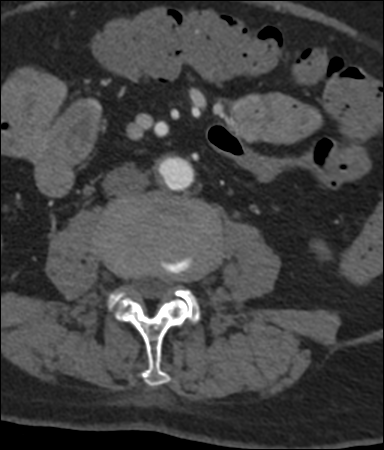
CT angiogram of the abdomen, axial slice.
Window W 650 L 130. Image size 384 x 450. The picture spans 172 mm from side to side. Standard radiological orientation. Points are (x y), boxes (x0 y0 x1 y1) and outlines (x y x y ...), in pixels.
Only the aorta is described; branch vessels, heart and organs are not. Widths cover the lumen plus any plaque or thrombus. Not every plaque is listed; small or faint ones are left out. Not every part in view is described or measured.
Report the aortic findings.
Abdominal aorta: (155 158 192 189)
- finding: single lumen, without aneurysm or stenosis
- size: measuring 18 by 14 mm
- contrast-filled lumen: about 270 HU
- non-calcified wall material: (159 179), on the right side